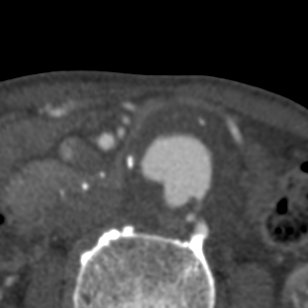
Axial CT angiography image of the abdomen.
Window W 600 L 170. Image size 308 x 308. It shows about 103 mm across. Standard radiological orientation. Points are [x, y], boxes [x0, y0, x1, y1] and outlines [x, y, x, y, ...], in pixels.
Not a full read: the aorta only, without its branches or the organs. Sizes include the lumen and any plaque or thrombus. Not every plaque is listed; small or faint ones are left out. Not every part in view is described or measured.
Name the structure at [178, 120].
Non-calcified wall material in the abdominal aorta.
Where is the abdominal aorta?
[120, 100, 233, 212].
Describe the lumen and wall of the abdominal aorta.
Contrast-filled lumen: outline [173, 135, 196, 139, 207, 150, 211, 168, 209, 186, 203, 196, 200, 199, 191, 196, 179, 206, 166, 202, 164, 184, 148, 178, 141, 165, 146, 150, 155, 139], near 280 HU. Non-calcified wall material: [178, 120], nearly circumferential, near 40 HU. Wall calcification: [130, 163], on the right side.
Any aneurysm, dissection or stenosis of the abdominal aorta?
Aneurysm.
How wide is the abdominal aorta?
38 x 38 mm.